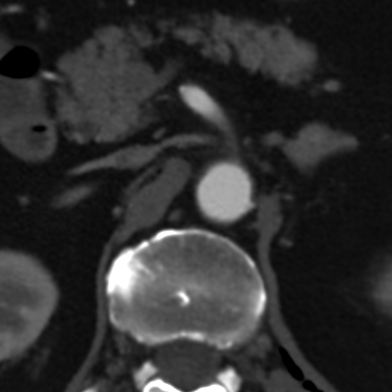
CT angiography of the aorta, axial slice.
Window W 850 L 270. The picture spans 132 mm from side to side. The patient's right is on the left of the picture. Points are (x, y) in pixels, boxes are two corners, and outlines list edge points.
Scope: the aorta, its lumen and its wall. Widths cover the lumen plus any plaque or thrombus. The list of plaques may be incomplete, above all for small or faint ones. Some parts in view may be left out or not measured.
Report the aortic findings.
Aorta (198, 163)-(249, 220): no aneurysm, dissection or stenosis, diameter about 19 mm. Contrast-filled lumen: about 410 HU.